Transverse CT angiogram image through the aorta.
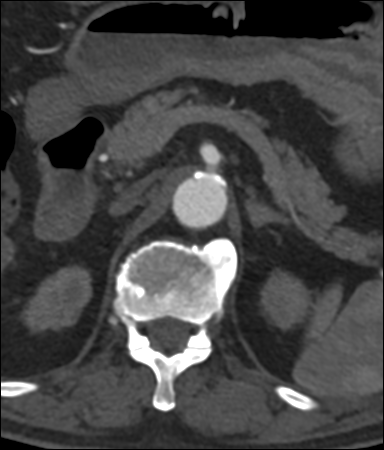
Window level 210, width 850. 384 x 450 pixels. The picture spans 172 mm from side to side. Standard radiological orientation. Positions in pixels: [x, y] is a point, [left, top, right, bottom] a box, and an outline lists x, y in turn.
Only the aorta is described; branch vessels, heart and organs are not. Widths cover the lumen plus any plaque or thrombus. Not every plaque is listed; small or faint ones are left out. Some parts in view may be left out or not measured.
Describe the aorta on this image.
[{"segment": "aorta", "location": "[174, 170, 225, 225]", "finding": "not aneurysmal, dissected or narrowed", "size": "about 25 mm across", "wall calcification": "[198, 175], along the anterior wall; [217, 178], on the left anterior side"}]